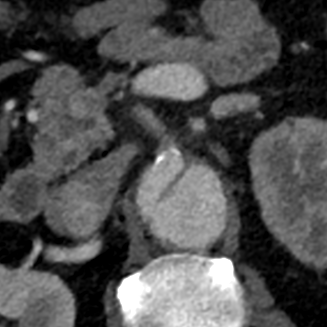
CT angiogram of the aorta, axial slice.
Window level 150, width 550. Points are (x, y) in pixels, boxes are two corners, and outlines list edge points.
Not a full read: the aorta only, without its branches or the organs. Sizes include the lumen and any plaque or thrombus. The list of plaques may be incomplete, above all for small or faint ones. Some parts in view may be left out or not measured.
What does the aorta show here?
Aorta: (137, 142)-(230, 251)
- finding: dissection, with two lumens
- true lumen: outline (169, 142) (174, 144) (171, 152) (182, 154) (184, 166) (142, 215) (137, 205) (141, 177) (156, 160) (161, 160) (169, 152) (165, 150), along the right anterior wall
- false lumen: outline (190, 163) (206, 165) (221, 182) (225, 197) (225, 228) (204, 249) (176, 247) (168, 238) (157, 237) (146, 221) (148, 209) (169, 185) (176, 184) (183, 174) (181, 169), on the left posterior side, near 210 HU
- calcified plaque: (160, 158), on the right anterior side